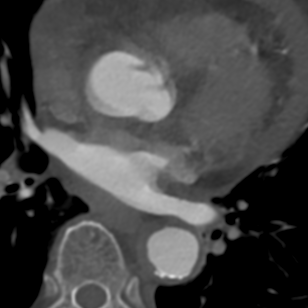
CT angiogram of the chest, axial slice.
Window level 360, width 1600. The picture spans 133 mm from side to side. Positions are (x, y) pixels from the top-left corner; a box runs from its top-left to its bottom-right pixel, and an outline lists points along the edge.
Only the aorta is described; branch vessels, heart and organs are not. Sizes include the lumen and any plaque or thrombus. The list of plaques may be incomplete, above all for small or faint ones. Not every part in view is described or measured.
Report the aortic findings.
[{"segment": "proximal ascending aorta", "location": "(87, 51)-(173, 120)", "finding": "no aneurysm, dissection or stenosis", "size": "about 28 mm wide, cut at a slant", "contrast-filled lumen": "near 630 HU"},
{"segment": "descending thoracic aorta", "location": "(137, 224)-(197, 283)", "finding": "single lumen, without aneurysm or stenosis", "size": "measuring 28 by 25 mm", "contrast-filled lumen": "outline (165, 228) (188, 231) (197, 241) (194, 264) (191, 270) (182, 276) (163, 272) (156, 268) (148, 257) (149, 238)", "non-calcified wall material": "outline (148, 224) (158, 224) (161, 227) (147, 241) (147, 257) (155, 266) (152, 274) (148, 274) (137, 261) (137, 236), along the right wall, about 70 HU", "calcified plaque": "(171, 276), on the posterior side"}]